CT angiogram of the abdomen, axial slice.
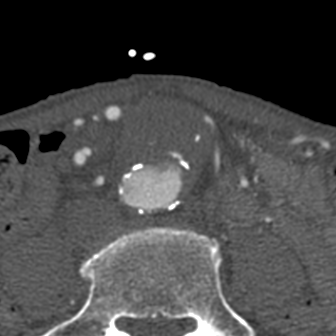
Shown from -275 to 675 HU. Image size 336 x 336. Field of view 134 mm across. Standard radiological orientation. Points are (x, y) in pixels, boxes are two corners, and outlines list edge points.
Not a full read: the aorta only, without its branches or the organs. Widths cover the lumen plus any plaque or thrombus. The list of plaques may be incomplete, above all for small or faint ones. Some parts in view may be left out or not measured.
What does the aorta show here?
[{"segment": "abdominal aorta", "location": "outline (158, 99) (179, 100) (192, 107) (208, 126) (211, 152) (203, 171) (179, 190) (178, 205) (173, 210) (140, 214) (120, 197) (120, 181) (125, 173) (120, 137) (128, 118) (143, 104)", "finding": "aneurysm", "size": "measuring 48 by 35 mm", "patent lumen": "(149, 189), on the posterior side", "non-calcified wall material": "outline (158, 99) (179, 100) (188, 104) (203, 118) (210, 131) (211, 152) (208, 163) (184, 187) (179, 167) (170, 165) (161, 172) (156, 167) (135, 162) (128, 170) (121, 158) (120, 137) (125, 122) (143, 104), on the anterior side", "calcified plaque": "(138, 166), on the right posterior side; (141, 211), along the posterior wall; (172, 206), along the posterior wall; (184, 164), along the left wall; (197, 138), on the left anterior side"}]